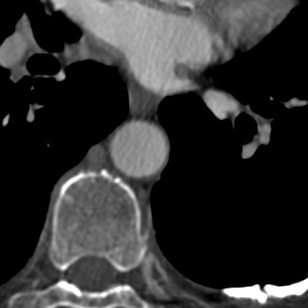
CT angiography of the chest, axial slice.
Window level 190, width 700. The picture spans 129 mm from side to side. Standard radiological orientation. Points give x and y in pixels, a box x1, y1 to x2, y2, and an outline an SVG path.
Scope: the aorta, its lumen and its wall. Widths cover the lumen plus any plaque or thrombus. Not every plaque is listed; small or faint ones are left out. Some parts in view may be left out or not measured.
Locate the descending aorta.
x1=113 y1=123 x2=164 y2=175.
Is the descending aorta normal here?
Not aneurysmal, dissected or narrowed.
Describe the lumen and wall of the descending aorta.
Contrast-filled lumen: near 230 HU.
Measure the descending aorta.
Measuring 22 by 22 mm.